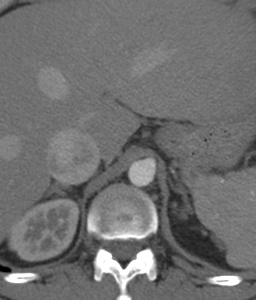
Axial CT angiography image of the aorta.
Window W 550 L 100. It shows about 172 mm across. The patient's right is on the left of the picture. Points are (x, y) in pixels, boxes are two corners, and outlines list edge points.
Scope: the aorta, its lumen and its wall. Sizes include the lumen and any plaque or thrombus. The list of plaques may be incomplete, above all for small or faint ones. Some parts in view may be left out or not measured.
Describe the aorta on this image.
Aorta (129, 159)-(154, 185): unremarkable, measuring 20 by 16 mm.